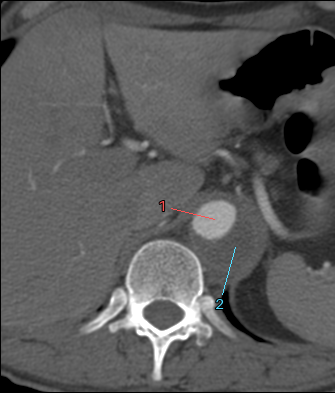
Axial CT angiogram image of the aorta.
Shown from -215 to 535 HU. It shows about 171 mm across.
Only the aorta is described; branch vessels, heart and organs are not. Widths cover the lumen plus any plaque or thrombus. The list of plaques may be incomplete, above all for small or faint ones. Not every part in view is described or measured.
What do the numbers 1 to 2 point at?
1. True lumen of the aorta.
2. Non-calcified wall material in the aorta.
Dissection of the aorta.